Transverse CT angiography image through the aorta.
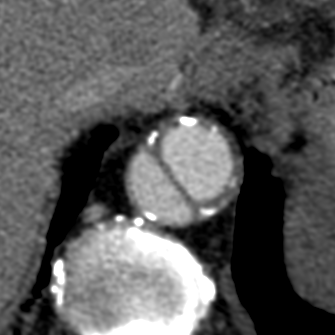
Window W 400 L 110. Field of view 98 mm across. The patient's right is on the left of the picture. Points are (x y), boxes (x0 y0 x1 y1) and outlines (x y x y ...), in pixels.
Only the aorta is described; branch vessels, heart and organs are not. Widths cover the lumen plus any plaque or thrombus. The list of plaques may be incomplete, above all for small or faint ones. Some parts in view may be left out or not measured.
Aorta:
Aorta (128 117 235 222): dissected, with a true and a false lumen, 32 x 29 mm. True lumen: outline (141 151 155 159 183 196 192 210 187 222 161 222 155 213 140 208 133 199 131 163), along the right posterior wall, about 180 HU. False lumen: outline (197 123 226 140 232 163 229 178 235 179 235 185 225 183 221 192 203 201 186 192 161 153 168 129 179 125 189 129), on the left anterior side, about 190 HU. Non-calcified plaque or thrombus: outline (160 130 165 133 160 143 162 162 158 163 148 151), on the right anterior side; outline (225 185 232 188 226 201 219 208 204 206 203 202 221 193), on the left posterior side. Calcified plaque: (151 139), on the right anterior side; (151 216), on the right posterior side; (186 120), on the anterior side; (209 212), along the left posterior wall.
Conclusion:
Dissection of the aorta. Calcified plaque.